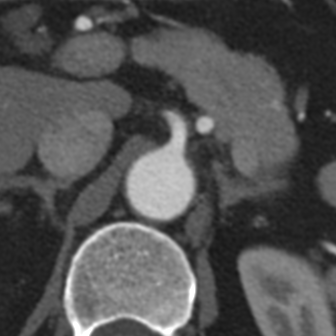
CT angiography of the aorta, axial slice.
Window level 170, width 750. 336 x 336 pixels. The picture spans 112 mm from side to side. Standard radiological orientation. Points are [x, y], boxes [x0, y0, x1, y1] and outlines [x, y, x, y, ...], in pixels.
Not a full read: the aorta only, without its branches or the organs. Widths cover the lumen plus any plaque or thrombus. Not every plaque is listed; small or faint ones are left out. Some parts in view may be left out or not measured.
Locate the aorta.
[127, 142, 193, 218].
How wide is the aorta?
Measuring 25 by 22 mm.
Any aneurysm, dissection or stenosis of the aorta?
Not aneurysmal, dissected or narrowed.
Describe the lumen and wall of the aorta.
Patent lumen: about 360 HU.